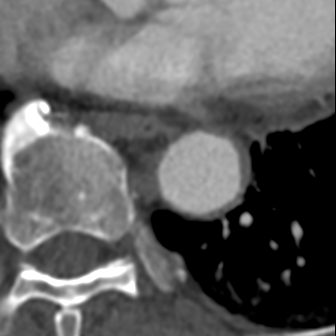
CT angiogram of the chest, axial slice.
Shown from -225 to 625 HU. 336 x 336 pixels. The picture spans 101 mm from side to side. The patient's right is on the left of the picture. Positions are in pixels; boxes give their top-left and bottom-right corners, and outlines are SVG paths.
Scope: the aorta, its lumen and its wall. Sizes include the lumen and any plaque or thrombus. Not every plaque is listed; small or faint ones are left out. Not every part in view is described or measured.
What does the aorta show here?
Descending aorta: x1=158 y1=133 x2=239 y2=214
- finding: no aneurysm, dissection or stenosis
- size: about 25 mm across